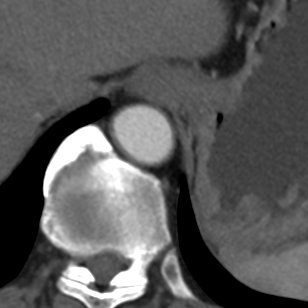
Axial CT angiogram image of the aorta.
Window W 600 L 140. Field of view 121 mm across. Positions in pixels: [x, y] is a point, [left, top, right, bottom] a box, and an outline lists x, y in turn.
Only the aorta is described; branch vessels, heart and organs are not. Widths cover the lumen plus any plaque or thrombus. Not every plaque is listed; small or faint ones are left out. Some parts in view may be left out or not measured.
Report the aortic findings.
Aorta outline [131, 103, 157, 110, 171, 127, 171, 150, 167, 158, 156, 165, 144, 166, 132, 161, 112, 139, 110, 124, 115, 112]: not aneurysmal, dissected or narrowed, short axis about 22 mm (oblique cut). Patent lumen: near 260 HU.